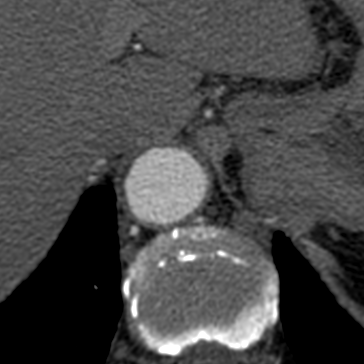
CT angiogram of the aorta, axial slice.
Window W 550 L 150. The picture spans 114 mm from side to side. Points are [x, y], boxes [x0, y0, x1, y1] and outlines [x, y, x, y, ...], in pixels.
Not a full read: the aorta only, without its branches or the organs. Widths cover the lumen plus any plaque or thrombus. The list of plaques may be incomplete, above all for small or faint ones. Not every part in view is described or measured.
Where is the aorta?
[127, 148, 205, 222].
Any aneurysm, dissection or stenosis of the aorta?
Not aneurysmal, dissected or narrowed.
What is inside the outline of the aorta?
Patent lumen: about 240 HU.
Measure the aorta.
Diameter about 24 mm.